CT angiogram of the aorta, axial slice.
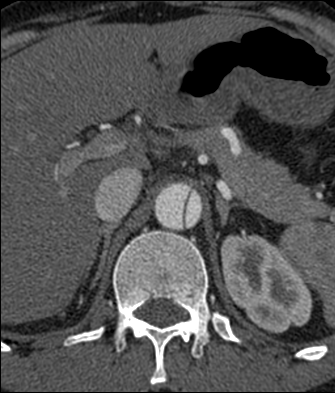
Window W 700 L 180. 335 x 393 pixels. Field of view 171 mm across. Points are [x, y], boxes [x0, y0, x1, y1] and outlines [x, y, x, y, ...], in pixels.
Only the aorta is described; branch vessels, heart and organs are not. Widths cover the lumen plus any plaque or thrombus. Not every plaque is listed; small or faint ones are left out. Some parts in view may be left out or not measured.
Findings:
Aorta outline [172, 185, 186, 185, 199, 196, 201, 210, 197, 220, 189, 227, 165, 226, 156, 215, 157, 197]: dissected, with a true and a false lumen, measuring 24 by 22 mm. True lumen: outline [193, 191, 199, 196, 201, 210, 197, 220, 187, 227, 187, 203], on the left side, about 320 HU. False lumen: outline [172, 185, 189, 187, 188, 194, 183, 200, 182, 226, 179, 228, 165, 226, 156, 215, 157, 197], on the right side, near 310 HU.
Impression:
Dissection of the aorta.